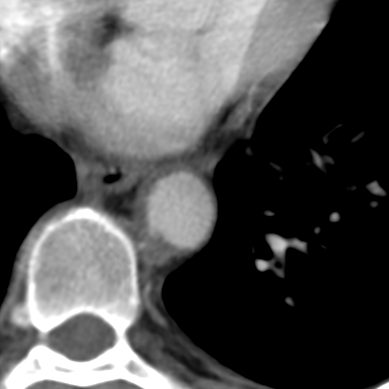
CT angiogram of the chest, axial slice.
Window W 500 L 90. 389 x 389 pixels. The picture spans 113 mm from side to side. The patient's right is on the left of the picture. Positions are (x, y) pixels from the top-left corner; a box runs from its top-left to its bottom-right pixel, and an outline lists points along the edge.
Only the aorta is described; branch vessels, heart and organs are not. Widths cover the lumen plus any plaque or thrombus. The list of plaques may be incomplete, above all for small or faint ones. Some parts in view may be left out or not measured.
Findings:
Descending aorta (138, 166)-(210, 253): not aneurysmal, dissected or narrowed, measuring 26 by 21 mm. Lumen: outline (177, 173) (191, 175) (203, 187) (201, 192) (210, 203) (208, 227) (194, 246) (178, 246) (159, 232) (149, 231) (149, 197) (159, 180), near 180 HU. Non-calcified plaque or thrombus: (144, 193), along the right wall.
Impression:
No aneurysm, dissection or stenosis here. Atherosclerosis, with non-calcified plaque or thrombus.